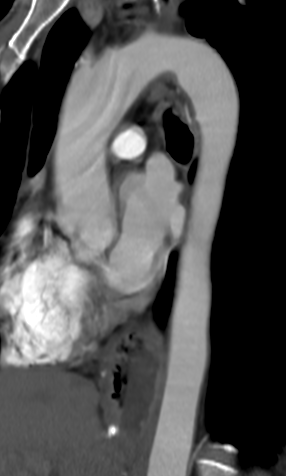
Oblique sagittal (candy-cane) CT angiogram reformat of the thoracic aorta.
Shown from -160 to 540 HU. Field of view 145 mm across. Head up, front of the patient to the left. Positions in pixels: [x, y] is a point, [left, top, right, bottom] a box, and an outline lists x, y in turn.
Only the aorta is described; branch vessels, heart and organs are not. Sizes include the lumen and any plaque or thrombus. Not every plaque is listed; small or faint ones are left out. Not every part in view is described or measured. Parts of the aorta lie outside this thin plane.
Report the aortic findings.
Aorta from the ascending part to the descending thoracic part outline [150, 32, 210, 48, 229, 74, 237, 103, 208, 240, 205, 362, 184, 475, 147, 475, 203, 150, 194, 104, 171, 69, 143, 86, 106, 139, 112, 218, 57, 217, 56, 147, 74, 75, 111, 48]: no aneurysm, dissection or stenosis, up to about 30 mm wide on this picture.